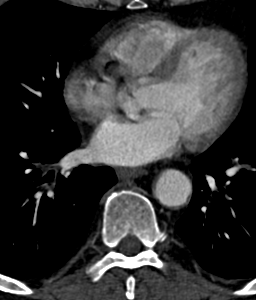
Axial CT angiography image of the chest.
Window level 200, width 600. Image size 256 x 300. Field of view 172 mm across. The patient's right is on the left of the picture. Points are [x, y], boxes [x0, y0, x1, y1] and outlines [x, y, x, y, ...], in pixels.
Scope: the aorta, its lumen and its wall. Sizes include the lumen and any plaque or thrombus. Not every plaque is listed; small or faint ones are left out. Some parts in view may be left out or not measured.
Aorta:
Descending thoracic aorta [153, 170, 190, 208]: not aneurysmal, dissected or narrowed, 28 x 23 mm. Contrast-filled lumen: near 270 HU.
Summary:
No aneurysm, dissection or stenosis here.